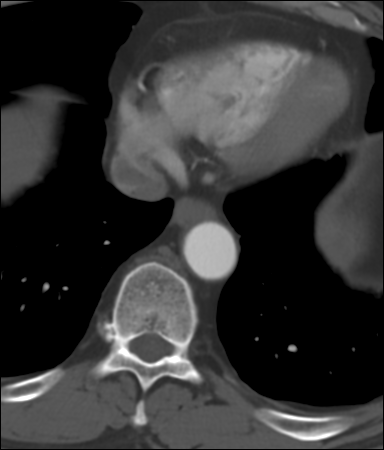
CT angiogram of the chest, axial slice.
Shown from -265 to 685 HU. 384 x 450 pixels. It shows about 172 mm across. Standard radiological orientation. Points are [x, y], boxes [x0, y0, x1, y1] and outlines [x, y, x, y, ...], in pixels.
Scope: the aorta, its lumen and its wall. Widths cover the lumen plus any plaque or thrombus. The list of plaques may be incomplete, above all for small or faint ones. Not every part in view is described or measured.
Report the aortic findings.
Descending thoracic aorta [185, 222, 234, 278]: no aneurysm, dissection or stenosis, about 24 mm across.